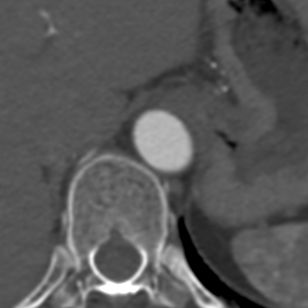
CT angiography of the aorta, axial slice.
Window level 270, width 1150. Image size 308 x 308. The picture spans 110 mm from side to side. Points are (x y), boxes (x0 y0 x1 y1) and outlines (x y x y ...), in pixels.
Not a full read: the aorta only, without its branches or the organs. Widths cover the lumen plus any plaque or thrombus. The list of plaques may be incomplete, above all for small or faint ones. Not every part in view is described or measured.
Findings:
Aorta (133 111 191 170): unremarkable, about 18 mm wide, cut at a slant.
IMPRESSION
Normal aorta here.